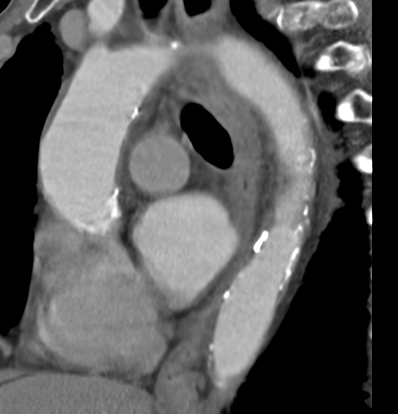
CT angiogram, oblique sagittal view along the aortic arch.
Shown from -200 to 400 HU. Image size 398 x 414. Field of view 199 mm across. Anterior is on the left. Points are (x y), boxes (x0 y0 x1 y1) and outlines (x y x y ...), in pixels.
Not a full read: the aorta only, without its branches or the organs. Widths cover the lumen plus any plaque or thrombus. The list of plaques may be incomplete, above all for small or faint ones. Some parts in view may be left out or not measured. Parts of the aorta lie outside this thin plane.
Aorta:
Aorta from the ascending part to the descending thoracic part (38 37 315 400): mild dilatation in the descending part. Non-calcified plaque or thrombus: (62 95); (226 391); (287 181). Calcified plaque: (114 211); (135 112); (174 45); (256 247); (296 251); (305 212).
Conclusion:
Mild dilatation of the descending thoracic aorta. Atherosclerosis, with calcified and non-calcified wall material.